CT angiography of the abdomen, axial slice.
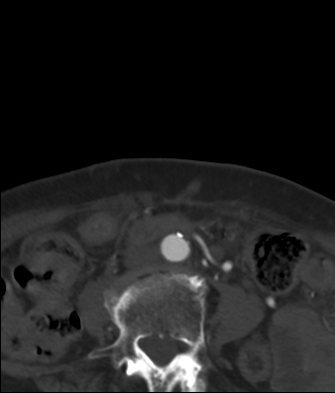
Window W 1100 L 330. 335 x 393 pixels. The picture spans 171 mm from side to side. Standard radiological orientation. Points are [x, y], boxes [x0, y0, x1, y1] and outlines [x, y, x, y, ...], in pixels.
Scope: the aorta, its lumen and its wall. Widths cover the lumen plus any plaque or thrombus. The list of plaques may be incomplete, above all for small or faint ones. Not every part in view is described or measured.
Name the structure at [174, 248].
Contrast-filled lumen of the abdominal aorta.
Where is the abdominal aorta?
[162, 233, 189, 260].
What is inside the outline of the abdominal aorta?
Contrast-filled lumen: near 490 HU. Wall calcification: [179, 235], along the left anterior wall.
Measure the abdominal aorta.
Measuring 15 by 14 mm.
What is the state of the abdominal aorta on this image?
No aneurysm, dissection or stenosis.